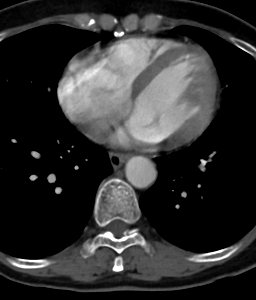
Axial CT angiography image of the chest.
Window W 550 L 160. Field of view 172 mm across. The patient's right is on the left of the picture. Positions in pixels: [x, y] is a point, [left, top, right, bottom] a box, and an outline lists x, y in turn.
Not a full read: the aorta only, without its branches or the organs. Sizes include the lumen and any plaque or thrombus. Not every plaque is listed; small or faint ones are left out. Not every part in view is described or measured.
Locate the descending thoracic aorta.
[125, 156, 157, 188].
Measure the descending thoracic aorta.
22 x 22 mm.
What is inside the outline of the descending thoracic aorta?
Contrast-filled lumen: [140, 173].
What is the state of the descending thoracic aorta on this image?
Not aneurysmal, dissected or narrowed.